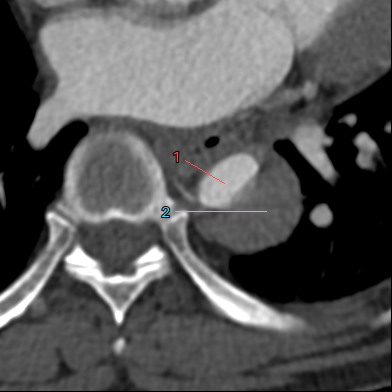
CT angiogram of the chest, axial slice.
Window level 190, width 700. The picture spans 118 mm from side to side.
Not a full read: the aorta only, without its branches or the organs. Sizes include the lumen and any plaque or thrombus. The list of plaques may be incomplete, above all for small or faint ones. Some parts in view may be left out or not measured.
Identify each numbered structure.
1. True lumen of the descending thoracic aorta.
2. False lumen of the descending thoracic aorta.
Dissection of the descending thoracic aorta.